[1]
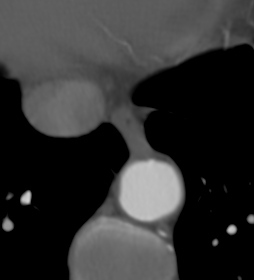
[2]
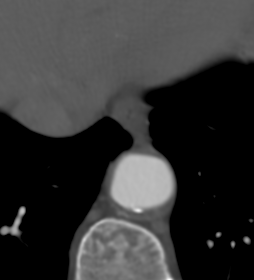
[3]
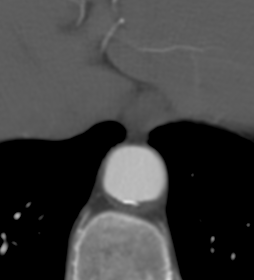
Axial CT angiography series of the aorta from top to bottom.
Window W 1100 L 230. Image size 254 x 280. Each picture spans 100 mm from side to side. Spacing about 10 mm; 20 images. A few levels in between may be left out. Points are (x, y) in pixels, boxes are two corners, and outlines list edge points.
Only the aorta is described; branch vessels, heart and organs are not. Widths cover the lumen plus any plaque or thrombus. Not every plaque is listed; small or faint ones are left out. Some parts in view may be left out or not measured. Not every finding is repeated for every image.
Image 1. Aorta (114, 155)-(181, 219): not aneurysmal, dissected or narrowed, measuring 28 by 26 mm.
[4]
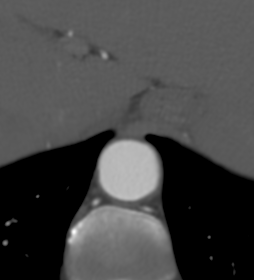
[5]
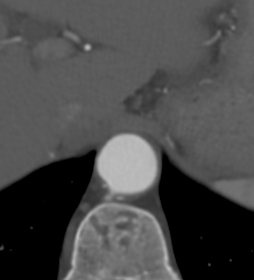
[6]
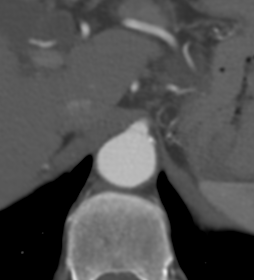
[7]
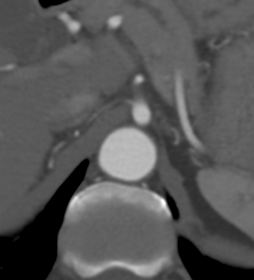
Image 7. Aorta (99, 126)-(156, 181): not aneurysmal, dissected or narrowed, about 22 mm across.
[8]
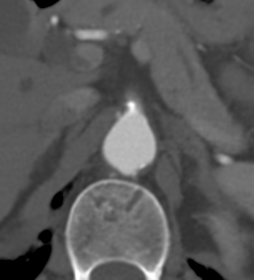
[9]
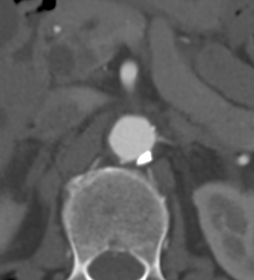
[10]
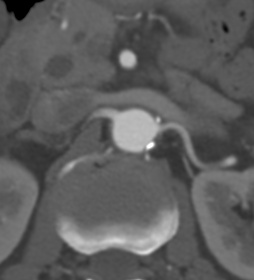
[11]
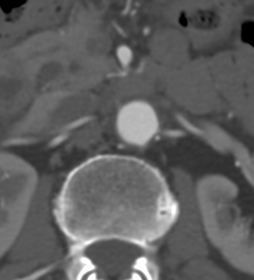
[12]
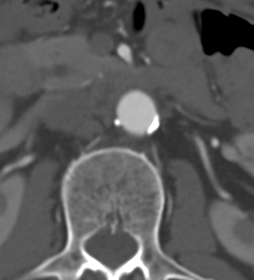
Image 12. Abdominal aorta (112, 91)-(157, 137): single lumen, without aneurysm or stenosis, measuring 19 by 18 mm. Patent lumen: (134, 109). Calcified plaque: (117, 122), along the right wall; (155, 124), along the left posterior wall.
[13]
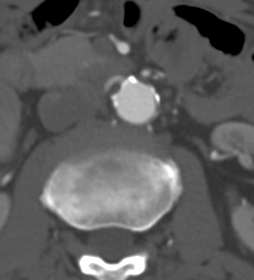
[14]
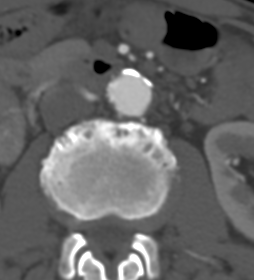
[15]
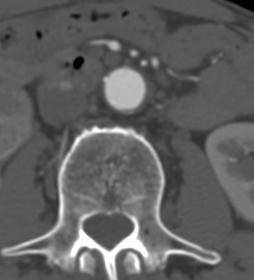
Image 13. Abdominal aorta (111, 75)-(159, 124): no aneurysm, dissection or stenosis, about 19 mm across. Patent lumen: (135, 103). Calcified plaque: (132, 79), along the anterior wall; (156, 97), along the left wall.
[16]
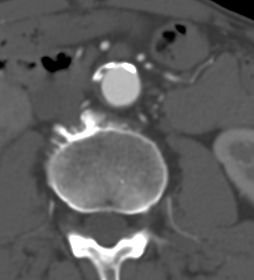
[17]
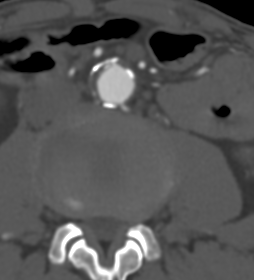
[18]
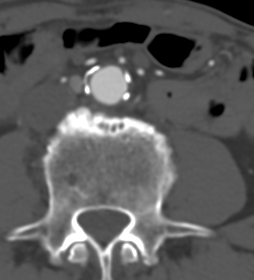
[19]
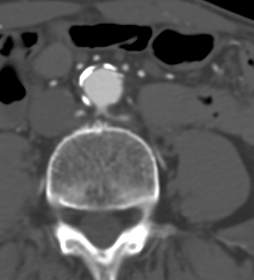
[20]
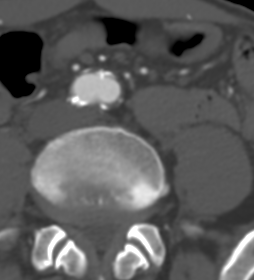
Image 18. Abdominal aorta (82, 60)-(132, 105): single lumen, without aneurysm or stenosis, measuring 20 by 18 mm. Patent lumen: (106, 86). Calcified plaque: (87, 90), on the right side; (126, 96), on the left posterior side; (127, 78), along the left wall.
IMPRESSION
No aneurysm, dissection or stenosis on these images. Atherosclerosis, with calcified and non-calcified wall material.